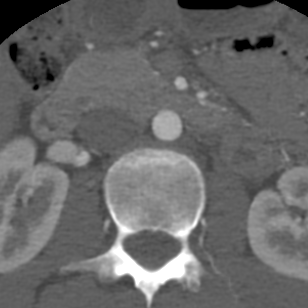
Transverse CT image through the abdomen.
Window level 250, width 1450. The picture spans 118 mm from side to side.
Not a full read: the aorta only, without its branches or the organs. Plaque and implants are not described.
In view: abdominal aorta.
This is an arterial-phase CT angiogram.